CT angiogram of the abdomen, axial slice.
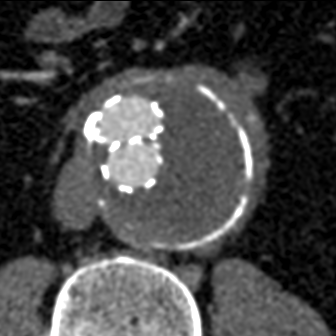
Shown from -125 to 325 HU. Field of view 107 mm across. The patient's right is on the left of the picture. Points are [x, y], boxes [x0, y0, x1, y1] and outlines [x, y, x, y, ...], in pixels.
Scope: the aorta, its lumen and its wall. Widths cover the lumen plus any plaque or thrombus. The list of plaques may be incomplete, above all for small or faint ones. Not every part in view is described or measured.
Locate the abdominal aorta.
Outline [138, 73, 151, 73, 160, 80, 204, 82, 223, 99, 250, 139, 252, 176, 246, 184, 246, 205, 220, 236, 195, 248, 153, 246, 136, 240, 121, 231, 98, 202, 92, 171, 92, 142, 98, 122, 106, 107].
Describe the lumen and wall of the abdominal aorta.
Contrast-filled lumen: outline [122, 98, 142, 98, 153, 111, 156, 122, 144, 134, 134, 131, 120, 138, 102, 132, 106, 110], on the right anterior side; outline [131, 145, 151, 147, 158, 164, 158, 168, 148, 171, 137, 185, 117, 181, 108, 166, 109, 157, 123, 146], on the right side. Non-calcified plaque or thrombus: outline [161, 80, 191, 82, 222, 107, 243, 153, 243, 193, 231, 216, 203, 236, 171, 242, 121, 231, 103, 209, 108, 199, 98, 193, 92, 171, 92, 143, 104, 142, 104, 180, 112, 177, 128, 193, 157, 182, 163, 109, 155, 97, 120, 92], near 20 HU. Wall calcification: [248, 161], along the left anterior wall. Bright stent struts ring the lumen.
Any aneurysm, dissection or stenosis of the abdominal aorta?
Aneurysm.
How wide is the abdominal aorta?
About 54 mm across.